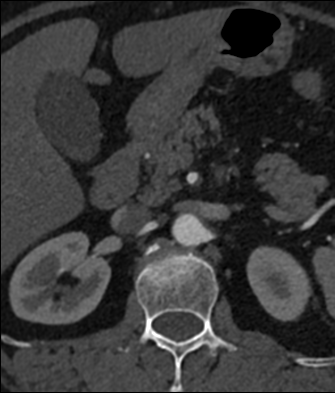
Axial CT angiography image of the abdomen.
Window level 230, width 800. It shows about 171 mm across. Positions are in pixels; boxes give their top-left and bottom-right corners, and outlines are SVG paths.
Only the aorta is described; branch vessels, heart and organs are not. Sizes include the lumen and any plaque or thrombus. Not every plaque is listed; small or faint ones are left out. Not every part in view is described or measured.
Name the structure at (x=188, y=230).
Contrast-filled lumen of the abdominal aorta.
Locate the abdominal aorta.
x1=173 y1=215 x2=209 y2=244.
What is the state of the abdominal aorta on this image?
No aneurysm, dissection or stenosis.
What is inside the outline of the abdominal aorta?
Contrast-filled lumen: near 340 HU.
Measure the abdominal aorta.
About 15 mm wide, cut at a slant.